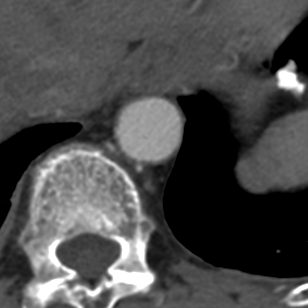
CT angiography of the aorta, axial slice.
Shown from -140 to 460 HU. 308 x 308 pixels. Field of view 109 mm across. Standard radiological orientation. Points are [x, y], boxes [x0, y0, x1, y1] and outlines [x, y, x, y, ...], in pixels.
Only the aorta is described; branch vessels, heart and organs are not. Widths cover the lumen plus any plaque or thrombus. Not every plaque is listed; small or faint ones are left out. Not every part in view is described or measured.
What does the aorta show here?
Aorta outline [145, 99, 166, 101, 179, 118, 177, 143, 166, 156, 157, 160, 131, 156, 120, 143, 120, 116, 131, 105]: no aneurysm, dissection or stenosis, measuring 23 by 21 mm. Contrast-filled lumen: about 230 HU.